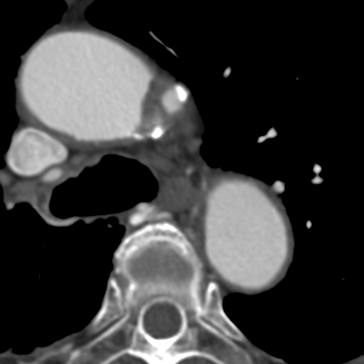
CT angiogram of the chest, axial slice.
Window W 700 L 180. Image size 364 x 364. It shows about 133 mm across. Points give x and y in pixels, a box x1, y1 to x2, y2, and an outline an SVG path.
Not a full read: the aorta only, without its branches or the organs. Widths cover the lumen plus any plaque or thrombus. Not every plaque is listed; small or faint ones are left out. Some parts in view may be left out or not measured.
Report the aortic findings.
Ascending aorta: x1=18 y1=33 x2=194 y2=145
- finding: mildly dilated
- size: short axis about 40 mm (oblique cut)
- patent lumen: outline M58 33H91L107 38L132 53L148 69L150 79L141 101V121L134 131L126 127L122 138L79 140L73 134L49 127L29 109L21 91L23 66L30 52L42 40Z, along the right anterior wall, about 360 HU
- non-calcified wall material: outline M20 97L40 121L38 125L21 110Z, on the right side; (x=70, y=139), on the right posterior side; outline M155 79L175 82L161 96V103L168 113L175 112L183 102L191 100L194 104V119L184 131L168 136L166 132L171 123H162L159 118L153 120L148 129L139 128L142 101L149 83Z, on the left side
- calcified plaque: (x=156, y=134), on the left posterior side; (x=182, y=95), along the left wall
Descending aorta: x1=203 y1=172 x2=293 y2=288
- finding: mild dilatation
- size: short axis about 31 mm (oblique cut)
- patent lumen: near 330 HU
- non-calcified wall material: outline M234 172L256 177L278 204L274 206L249 182L225 178Z, along the anterior wall; outline M289 238L293 240L291 264L274 283L272 279L287 257Z, on the left posterior side